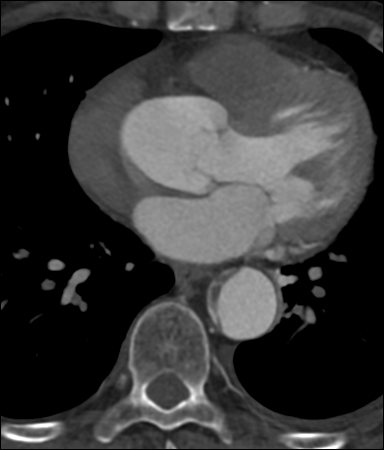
Axial CT angiography image of the chest.
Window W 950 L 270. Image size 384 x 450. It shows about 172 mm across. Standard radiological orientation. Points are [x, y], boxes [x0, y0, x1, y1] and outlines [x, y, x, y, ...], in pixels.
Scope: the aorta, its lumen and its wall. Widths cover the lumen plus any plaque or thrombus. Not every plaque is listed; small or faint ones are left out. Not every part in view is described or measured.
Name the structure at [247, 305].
False lumen of the descending aorta.
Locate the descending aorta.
Outline [243, 267, 257, 270, 269, 279, 275, 293, 276, 310, 272, 323, 260, 335, 252, 338, 231, 338, 210, 314, 210, 285, 225, 272, 235, 272].
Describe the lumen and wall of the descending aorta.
True lumen: [217, 314], on the right posterior side. False lumen: outline [243, 267, 257, 270, 269, 279, 275, 293, 276, 310, 272, 323, 260, 335, 252, 338, 231, 338, 222, 330, 221, 319, 225, 311, 218, 308, 219, 294, 225, 282, 230, 282, 233, 275], about 380 HU.
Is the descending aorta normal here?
Dissection.
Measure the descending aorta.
About 31 mm across.